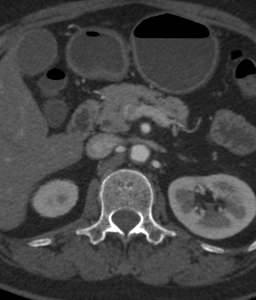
CT angiogram of the abdomen, axial slice.
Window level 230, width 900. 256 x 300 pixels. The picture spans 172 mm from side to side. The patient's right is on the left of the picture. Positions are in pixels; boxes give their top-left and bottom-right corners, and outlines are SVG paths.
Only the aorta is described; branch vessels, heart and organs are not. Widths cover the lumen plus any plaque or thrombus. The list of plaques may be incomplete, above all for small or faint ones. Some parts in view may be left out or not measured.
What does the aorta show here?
Abdominal aorta x1=131 y1=145 x2=148 y2=161: no aneurysm, dissection or stenosis, 12 x 11 mm.